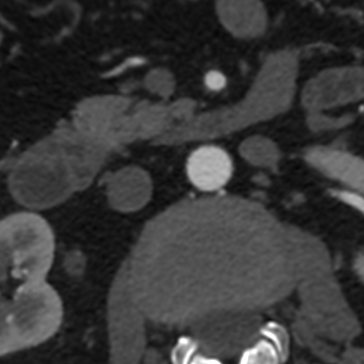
Axial CT angiography image of the abdomen.
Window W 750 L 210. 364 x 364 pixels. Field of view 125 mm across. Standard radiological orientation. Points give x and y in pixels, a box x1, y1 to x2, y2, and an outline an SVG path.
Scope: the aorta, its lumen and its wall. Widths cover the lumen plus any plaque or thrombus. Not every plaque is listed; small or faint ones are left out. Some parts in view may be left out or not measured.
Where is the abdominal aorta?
Outline M199 147H216L231 161L229 177L217 189H201L187 173L189 157Z.
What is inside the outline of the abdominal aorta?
Contrast-filled lumen: near 340 HU.
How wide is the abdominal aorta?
Diameter about 15 mm.
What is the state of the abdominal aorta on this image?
Not aneurysmal, dissected or narrowed.